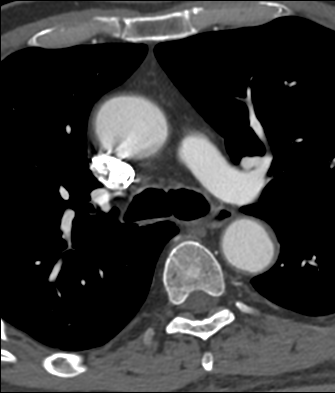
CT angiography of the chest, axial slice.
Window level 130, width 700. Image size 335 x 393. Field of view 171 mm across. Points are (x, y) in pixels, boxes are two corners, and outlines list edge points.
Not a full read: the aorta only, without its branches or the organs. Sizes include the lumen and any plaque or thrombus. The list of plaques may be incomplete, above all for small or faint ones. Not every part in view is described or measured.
Aorta:
Ascending aorta (96, 96)-(167, 158): slightly wide (borderline), with no dissection or stenosis, 37 x 32 mm. Lumen: near 300 HU.
Descending thoracic aorta (223, 216)-(278, 273): not aneurysmal, dissected or narrowed, about 29 mm across. Non-calcified plaque or thrombus: (271, 233), on the left side.
Impression:
Borderline calibre of the ascending aorta. Atherosclerosis, with non-calcified plaque or thrombus.